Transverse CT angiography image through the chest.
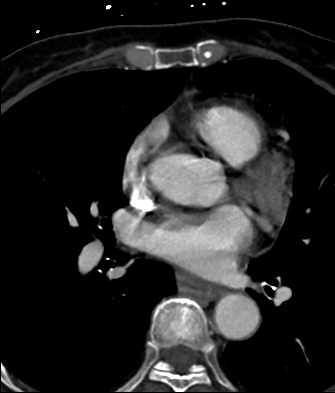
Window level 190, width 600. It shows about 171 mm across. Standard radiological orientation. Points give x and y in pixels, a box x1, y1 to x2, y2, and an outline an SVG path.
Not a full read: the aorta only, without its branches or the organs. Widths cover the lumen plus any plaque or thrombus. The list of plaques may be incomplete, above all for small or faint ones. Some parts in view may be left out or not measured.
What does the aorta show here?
Descending aorta: outline M228 295L243 296L256 308L257 323L244 336L229 337L219 329L216 322V308L220 301Z
- finding: no aneurysm, dissection or stenosis
- size: diameter about 22 mm
- contrast-filled lumen: about 270 HU